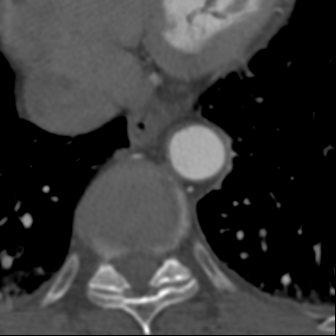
Axial CT angiography image of the chest.
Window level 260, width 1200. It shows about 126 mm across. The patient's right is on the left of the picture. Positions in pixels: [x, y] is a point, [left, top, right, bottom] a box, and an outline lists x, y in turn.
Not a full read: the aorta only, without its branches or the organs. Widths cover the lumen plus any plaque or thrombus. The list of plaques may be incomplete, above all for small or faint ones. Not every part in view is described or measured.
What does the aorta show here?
[{"segment": "descending thoracic aorta", "location": "[165, 124, 230, 180]", "finding": "not aneurysmal, dissected or narrowed", "size": "measuring 26 by 21 mm", "patent lumen": "outline [191, 125, 210, 129, 217, 134, 224, 147, 223, 165, 212, 176, 199, 180, 178, 173, 168, 151, 172, 136], about 450 HU"}]